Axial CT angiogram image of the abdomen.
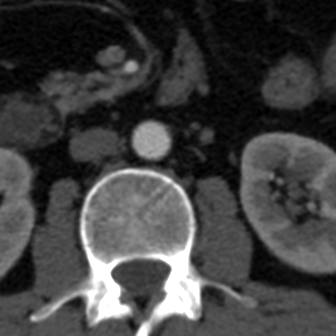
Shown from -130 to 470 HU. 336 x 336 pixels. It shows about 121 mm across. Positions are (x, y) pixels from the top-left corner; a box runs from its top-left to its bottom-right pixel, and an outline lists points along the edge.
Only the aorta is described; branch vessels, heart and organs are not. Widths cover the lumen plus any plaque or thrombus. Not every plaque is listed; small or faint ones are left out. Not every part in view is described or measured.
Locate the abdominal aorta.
Outline (142, 124) (157, 124) (165, 132) (169, 146) (160, 155) (141, 155) (136, 150) (134, 132).
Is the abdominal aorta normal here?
No aneurysm, dissection or stenosis.
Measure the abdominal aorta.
Diameter about 13 mm.
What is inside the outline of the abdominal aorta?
Contrast-filled lumen: near 250 HU.